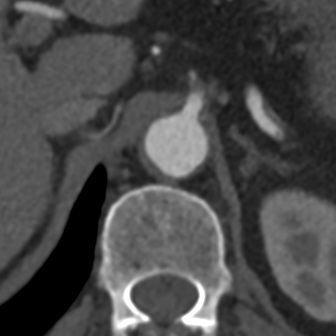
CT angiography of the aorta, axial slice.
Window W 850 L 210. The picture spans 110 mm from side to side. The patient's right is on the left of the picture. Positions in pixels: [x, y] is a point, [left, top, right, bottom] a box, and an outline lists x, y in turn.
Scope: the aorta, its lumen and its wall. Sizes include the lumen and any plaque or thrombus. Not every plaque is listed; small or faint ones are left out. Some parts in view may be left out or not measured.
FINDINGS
Aorta [145, 107, 206, 175]: no aneurysm, dissection or stenosis, about 21 mm across. Lumen: about 350 HU.
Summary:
No aneurysm, dissection or stenosis here.